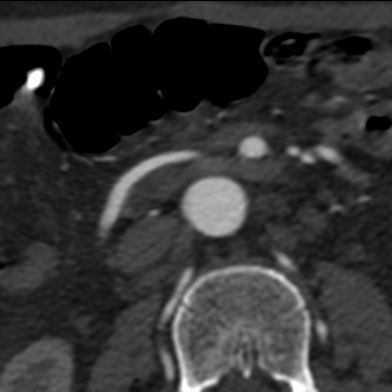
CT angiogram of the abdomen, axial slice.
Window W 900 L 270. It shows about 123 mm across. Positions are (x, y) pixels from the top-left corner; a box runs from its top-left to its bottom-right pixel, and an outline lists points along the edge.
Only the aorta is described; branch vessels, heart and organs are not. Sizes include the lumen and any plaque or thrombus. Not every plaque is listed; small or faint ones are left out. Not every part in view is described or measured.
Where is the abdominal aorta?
(188, 179)-(243, 234).
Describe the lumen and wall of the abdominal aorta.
Contrast-filled lumen: about 420 HU.
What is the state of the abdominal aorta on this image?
No aneurysm, dissection or stenosis.
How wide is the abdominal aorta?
About 18 mm across.